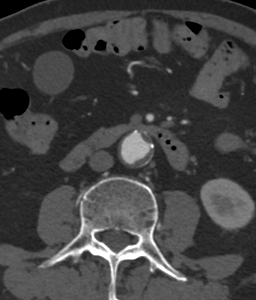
Axial CT angiogram image of the abdomen.
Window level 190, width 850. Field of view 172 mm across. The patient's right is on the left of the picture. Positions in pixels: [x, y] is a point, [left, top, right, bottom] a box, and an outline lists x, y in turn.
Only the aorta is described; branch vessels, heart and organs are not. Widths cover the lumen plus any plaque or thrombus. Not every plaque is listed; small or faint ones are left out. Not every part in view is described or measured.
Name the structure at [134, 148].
Patent lumen of the abdominal aorta.
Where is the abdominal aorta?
Outline [135, 129, 144, 129, 153, 143, 152, 156, 144, 165, 129, 163, 122, 156, 123, 141].
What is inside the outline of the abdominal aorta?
Patent lumen: [134, 148]. Non-calcified plaque or thrombus: outline [150, 149, 153, 151, 152, 155, 141, 165, 135, 165, 133, 163, 142, 158], on the left posterior side; [145, 137], on the left anterior side. Wall calcification: [152, 146], along the left wall.
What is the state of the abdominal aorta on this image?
Not aneurysmal, dissected or narrowed.
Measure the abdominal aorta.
25 x 21 mm.